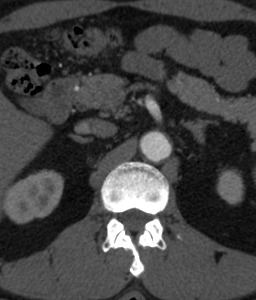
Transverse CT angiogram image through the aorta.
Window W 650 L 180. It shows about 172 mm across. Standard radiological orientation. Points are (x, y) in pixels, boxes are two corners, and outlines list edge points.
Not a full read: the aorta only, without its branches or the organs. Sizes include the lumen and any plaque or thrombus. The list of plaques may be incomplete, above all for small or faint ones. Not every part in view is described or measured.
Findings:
Aorta (141, 132)-(170, 161): no aneurysm, dissection or stenosis, measuring 21 by 19 mm.
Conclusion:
No aneurysm, dissection or stenosis here.